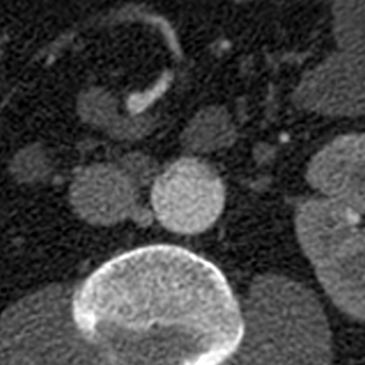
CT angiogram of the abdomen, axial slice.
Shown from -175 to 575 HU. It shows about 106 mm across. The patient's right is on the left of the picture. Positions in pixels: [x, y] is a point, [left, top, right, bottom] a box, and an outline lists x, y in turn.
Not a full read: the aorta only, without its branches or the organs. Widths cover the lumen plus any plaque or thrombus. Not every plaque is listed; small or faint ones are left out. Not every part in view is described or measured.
Findings:
Abdominal aorta outline [178, 160, 195, 160, 222, 184, 224, 200, 219, 215, 203, 231, 173, 231, 156, 216, 151, 204, 154, 181]: dissected, with a true and a false lumen, measuring 21 by 20 mm. True lumen: [189, 167], along the anterior wall. False lumen: outline [182, 174, 217, 179, 222, 184, 222, 207, 213, 213, 213, 221, 203, 231, 173, 231, 156, 216, 151, 204, 154, 183, 166, 186], near 300 HU.
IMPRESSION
Dissection of the abdominal aorta.